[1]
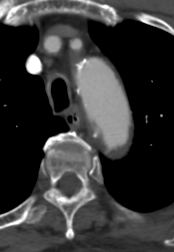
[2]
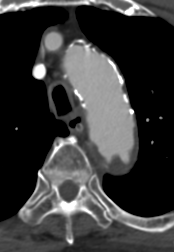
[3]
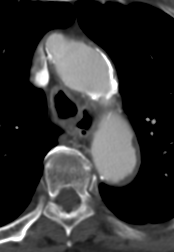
Consecutive axial CT angiography images running from head to feet.
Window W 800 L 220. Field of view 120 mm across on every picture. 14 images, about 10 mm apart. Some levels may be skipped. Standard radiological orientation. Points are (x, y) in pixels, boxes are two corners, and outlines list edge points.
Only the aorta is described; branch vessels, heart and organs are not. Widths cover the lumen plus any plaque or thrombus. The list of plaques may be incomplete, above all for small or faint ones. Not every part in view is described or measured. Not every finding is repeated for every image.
Image 3. Aortic arch outline (53, 34) (61, 34) (67, 38) (80, 38) (89, 42) (104, 53) (116, 69) (121, 109) (136, 137) (139, 158) (133, 175) (123, 184) (111, 185) (99, 177) (89, 152) (98, 120) (86, 105) (84, 98) (62, 83) (44, 60) (44, 42): single lumen, without dissection or stenosis; this cut does not show the true width, cut lengthwise, about 34 mm wide. Patent lumen: (81, 68); (113, 152). Non-calcified wall material: (98, 109); (118, 102). Calcified plaque: (50, 56); (94, 97); (114, 83).
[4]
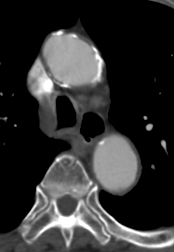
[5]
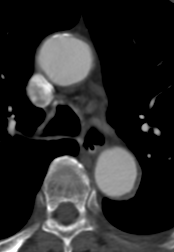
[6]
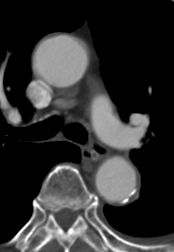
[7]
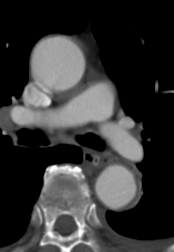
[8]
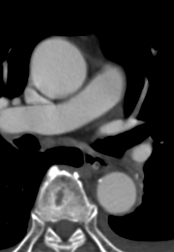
Image 6. Ascending aorta (33, 34)-(89, 87): borderline in width, below aneurysm size; no dissection or stenosis, diameter about 38 mm. Descending aorta (95, 157)-(138, 203): mild dilatation, measuring 33 by 30 mm. Calcified plaque: (125, 200), on the left posterior side.
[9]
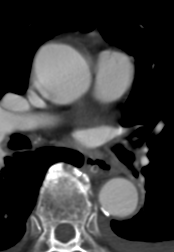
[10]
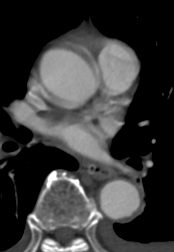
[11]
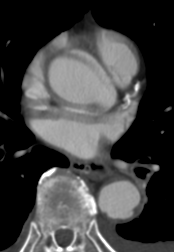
Image 11. Descending aorta (97, 178)-(143, 220): mildly dilated, 32 x 30 mm. Patent lumen: (118, 199). Non-calcified wall material: (137, 210), on the left side.
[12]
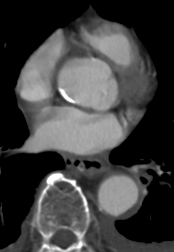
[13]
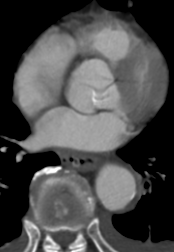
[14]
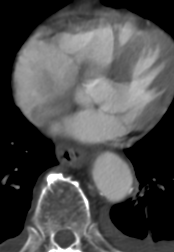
Image 13. Descending aorta (95, 164)-(140, 212): mildly dilated, about 33 mm across. Patent lumen: (114, 186). Non-calcified wall material: (128, 206), on the left posterior side; (137, 181), along the left anterior wall.
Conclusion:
Mild dilatation of the ascending aorta, aortic arch and descending aorta, seen from images 2 to 13. No dissection or stenosis on these images. Atherosclerosis, with calcified and non-calcified wall material.